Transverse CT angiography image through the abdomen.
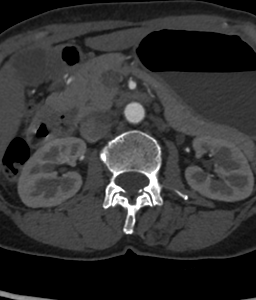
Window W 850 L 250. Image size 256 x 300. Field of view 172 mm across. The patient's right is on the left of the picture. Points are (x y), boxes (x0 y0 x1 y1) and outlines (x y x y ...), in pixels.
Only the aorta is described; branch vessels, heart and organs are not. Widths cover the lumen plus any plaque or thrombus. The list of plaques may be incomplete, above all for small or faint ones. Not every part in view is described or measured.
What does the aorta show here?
Abdominal aorta: outline (130 103 138 103 146 111 146 117 142 123 133 124 126 118 125 108)
- finding: not aneurysmal, dissected or narrowed
- size: 16 x 14 mm
- lumen: near 380 HU